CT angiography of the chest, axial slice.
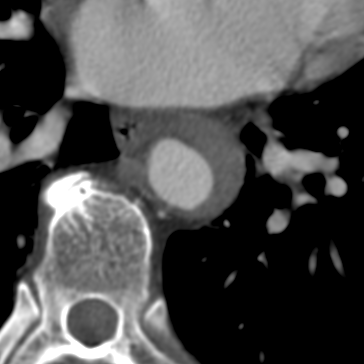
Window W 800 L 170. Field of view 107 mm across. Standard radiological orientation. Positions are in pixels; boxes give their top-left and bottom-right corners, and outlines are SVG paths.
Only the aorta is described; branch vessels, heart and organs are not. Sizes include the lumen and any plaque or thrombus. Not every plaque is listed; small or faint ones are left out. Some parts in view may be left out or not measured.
FINDINGS
Descending aorta outline M175 116L213 118L234 134L241 148V185L237 194L225 208L200 220H186L168 211L140 176V162L156 132Z: non-enhancing wall thickening beside a narrowed lumen, diameter about 30 mm. Lumen: outline M166 139L200 155L212 176L207 196L193 208L170 204L149 180L151 153Z, on the right posterior side, 40% of the cross-section, about 290 HU. Wall thickening: (x=144, y=169), on the right side; (x=215, y=145), along the left anterior wall.
Summary:
Non-enhancing wall thickening of the descending aorta.